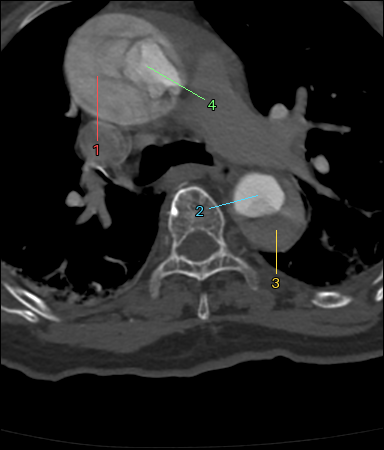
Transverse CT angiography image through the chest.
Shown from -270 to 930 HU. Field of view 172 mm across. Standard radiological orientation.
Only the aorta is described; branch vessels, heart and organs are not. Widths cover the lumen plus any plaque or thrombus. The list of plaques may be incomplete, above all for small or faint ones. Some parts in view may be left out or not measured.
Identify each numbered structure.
1. False lumen of the ascending aorta.
2. True lumen of the descending thoracic aorta.
3. False lumen of the descending thoracic aorta.
4. True lumen of the ascending aorta.
Dissection of the ascending aorta and descending thoracic aorta. Stanford type A dissection, since it involves the ascending aorta.